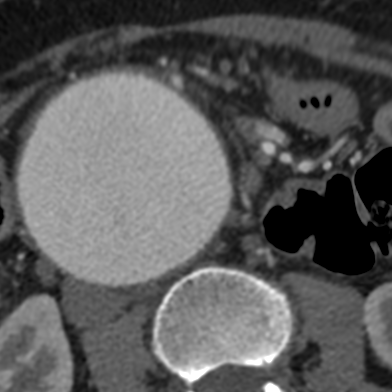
Transverse CT angiogram image through the abdomen.
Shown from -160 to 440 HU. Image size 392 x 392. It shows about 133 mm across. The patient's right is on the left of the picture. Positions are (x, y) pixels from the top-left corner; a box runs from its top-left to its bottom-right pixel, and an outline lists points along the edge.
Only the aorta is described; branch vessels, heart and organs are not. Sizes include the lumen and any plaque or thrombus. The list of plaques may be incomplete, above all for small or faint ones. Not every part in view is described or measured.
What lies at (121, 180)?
Contrast-filled lumen of the abdominal aorta.
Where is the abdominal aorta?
(17, 69)-(231, 285).
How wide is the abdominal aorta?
Measuring 74 by 73 mm.
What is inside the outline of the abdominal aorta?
Contrast-filled lumen: near 210 HU.
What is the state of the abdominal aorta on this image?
Aneurysmal.